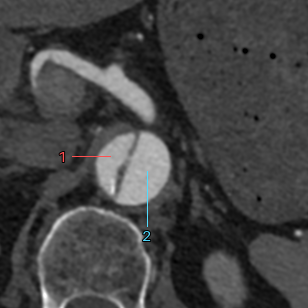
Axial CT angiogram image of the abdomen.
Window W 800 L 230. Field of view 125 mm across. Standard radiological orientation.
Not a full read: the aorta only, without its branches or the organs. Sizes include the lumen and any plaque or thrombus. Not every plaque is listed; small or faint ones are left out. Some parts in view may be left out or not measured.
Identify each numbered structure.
1. True lumen of the abdominal aorta.
2. False lumen of the abdominal aorta.
Dissection of the abdominal aorta. Calcified plaque.